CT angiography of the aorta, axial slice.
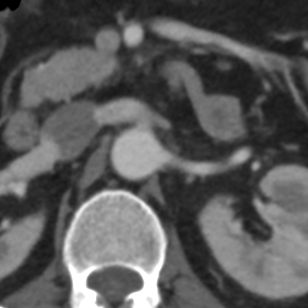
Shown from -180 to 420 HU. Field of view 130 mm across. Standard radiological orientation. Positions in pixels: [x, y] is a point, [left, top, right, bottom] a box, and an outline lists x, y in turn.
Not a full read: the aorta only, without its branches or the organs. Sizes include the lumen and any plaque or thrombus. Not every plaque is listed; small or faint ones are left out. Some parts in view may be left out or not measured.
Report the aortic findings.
Aorta: [115, 132, 161, 175]
- finding: normal
- size: diameter about 19 mm
- contrast-filled lumen: about 230 HU